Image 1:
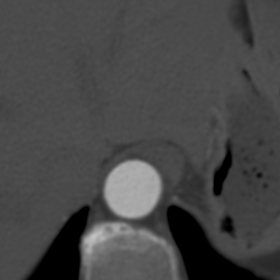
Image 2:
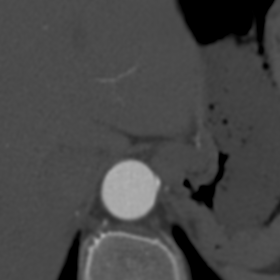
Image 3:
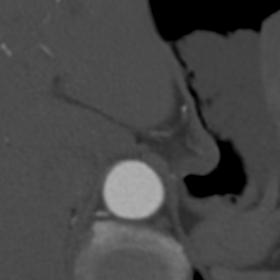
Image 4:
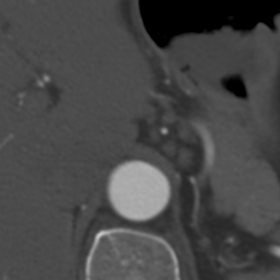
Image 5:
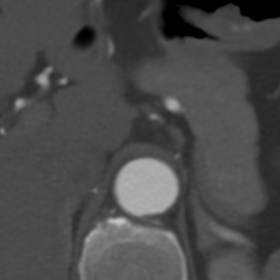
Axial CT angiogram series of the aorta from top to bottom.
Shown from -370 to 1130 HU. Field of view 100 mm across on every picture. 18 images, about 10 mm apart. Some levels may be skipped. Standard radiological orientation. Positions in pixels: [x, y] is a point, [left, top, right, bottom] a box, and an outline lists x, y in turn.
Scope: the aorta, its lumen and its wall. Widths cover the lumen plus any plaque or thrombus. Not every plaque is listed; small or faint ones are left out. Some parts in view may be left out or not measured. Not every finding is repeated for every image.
Image 2. Aorta [101, 159, 160, 220]: no aneurysm, dissection or stenosis, diameter about 22 mm.
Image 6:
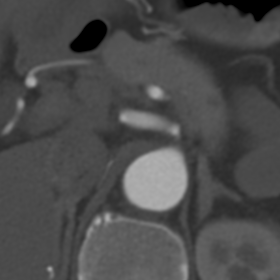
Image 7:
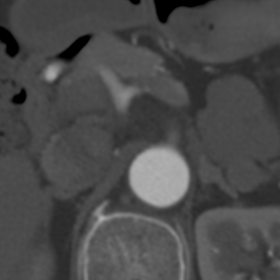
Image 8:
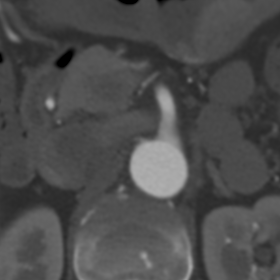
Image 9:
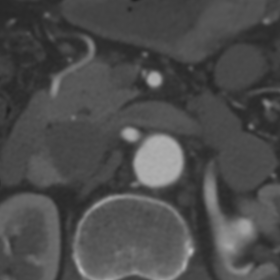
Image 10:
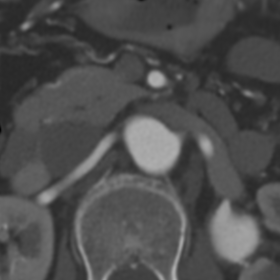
Image 8. Abdominal aorta [131, 134, 188, 197]: not aneurysmal, dissected or narrowed, about 22 mm across.
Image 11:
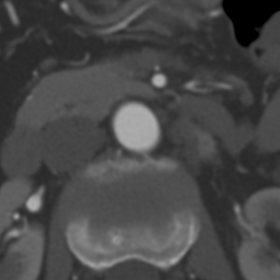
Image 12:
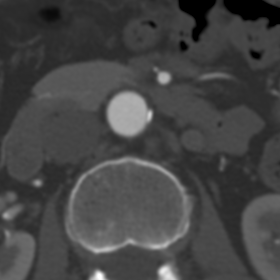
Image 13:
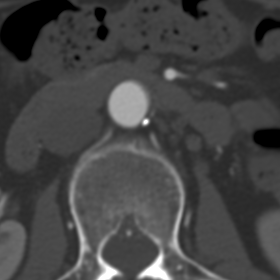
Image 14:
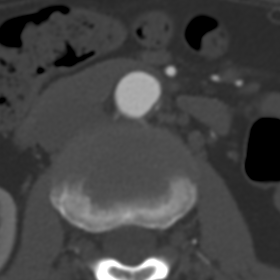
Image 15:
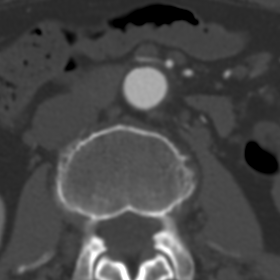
Image 13. Abdominal aorta [108, 80, 154, 128]: no aneurysm, dissection or stenosis, diameter about 17 mm. Non-calcified wall material: [151, 111], on the left side. Calcified plaque: [145, 121], on the left posterior side.
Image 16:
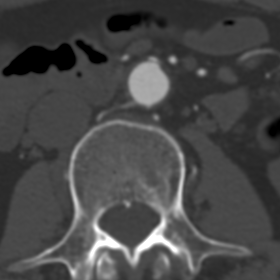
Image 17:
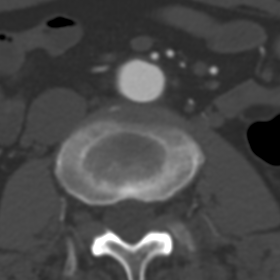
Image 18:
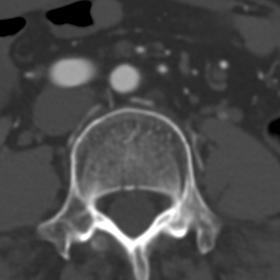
Image 17. Abdominal aorta [117, 59, 163, 101]: no aneurysm, dissection or stenosis, measuring 18 by 15 mm.
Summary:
No aneurysm, dissection or stenosis on these images. Atherosclerosis, with calcified and non-calcified wall material.